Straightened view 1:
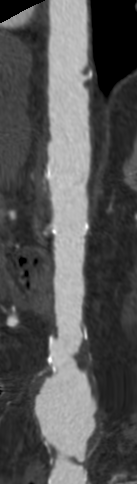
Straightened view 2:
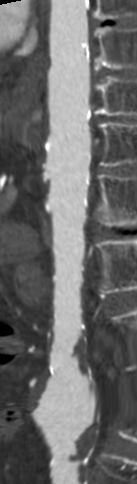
CT angiography: the aorta straightened along its center line, two perpendicular views.
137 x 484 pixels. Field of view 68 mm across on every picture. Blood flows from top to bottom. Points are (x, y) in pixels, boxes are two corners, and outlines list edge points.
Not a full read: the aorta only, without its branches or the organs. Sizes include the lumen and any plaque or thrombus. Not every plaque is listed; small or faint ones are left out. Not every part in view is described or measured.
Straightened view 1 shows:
Aorta from the descending thoracic part to the abdominal part (43, 0)-(93, 312): single lumen, without aneurysm or stenosis, up to about 22 mm wide on this picture. Non-calcified wall material: (47, 136); (88, 85). Wall calcification: (49, 174); (54, 231); (86, 226).
Abdominal aorta (28, 308)-(103, 483): aneurysmal, up to about 32 mm wide on this picture. Contrast-filled lumen: (65, 408), about 670 HU. Non-calcified wall material: (36, 386); (81, 359); (96, 433). Wall calcification: (50, 359); (50, 481); (54, 368).
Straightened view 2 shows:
Aorta from the descending thoracic part to the abdominal part (40, 0)-(93, 320): not aneurysmal, dissected or narrowed, greatest width here about 24 mm. Non-calcified wall material: (83, 290). Wall calcification: (48, 207); (84, 45); (85, 202).
Abdominal aorta (28, 302)-(101, 483): aneurysmal dilatation, up to about 33 mm wide on this picture. Contrast-filled lumen: (66, 408). Non-calcified wall material: (37, 389); (86, 441). Wall calcification: (51, 369); (53, 462); (82, 326).
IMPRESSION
Aneurysm of the abdominal aorta. Calcified plaque and non-calcified plaque or thrombus.